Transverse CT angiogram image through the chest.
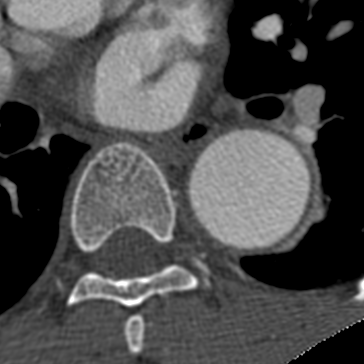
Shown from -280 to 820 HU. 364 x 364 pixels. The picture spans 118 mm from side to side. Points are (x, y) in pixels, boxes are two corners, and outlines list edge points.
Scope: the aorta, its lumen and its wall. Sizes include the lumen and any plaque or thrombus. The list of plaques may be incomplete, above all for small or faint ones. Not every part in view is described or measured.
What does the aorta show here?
Descending thoracic aorta (190, 130)-(309, 247): aneurysm, 39 x 38 mm.